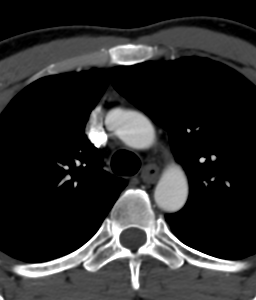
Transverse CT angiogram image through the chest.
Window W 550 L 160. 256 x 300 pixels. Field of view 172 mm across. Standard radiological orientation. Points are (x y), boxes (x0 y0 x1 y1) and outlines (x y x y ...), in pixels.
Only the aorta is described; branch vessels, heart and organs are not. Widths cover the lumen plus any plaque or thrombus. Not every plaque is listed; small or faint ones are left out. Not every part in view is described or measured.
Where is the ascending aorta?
(105 109 153 147).
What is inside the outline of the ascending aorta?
Contrast-filled lumen: near 280 HU.
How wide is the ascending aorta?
About 22 mm wide, cut at a slant.
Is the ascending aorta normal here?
Unremarkable.
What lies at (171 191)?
Contrast-filled lumen of the descending aorta.
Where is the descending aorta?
(155 166 186 210).
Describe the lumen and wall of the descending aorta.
Contrast-filled lumen: near 260 HU.
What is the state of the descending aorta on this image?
Unremarkable.
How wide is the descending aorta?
About 21 mm wide, cut at a slant.